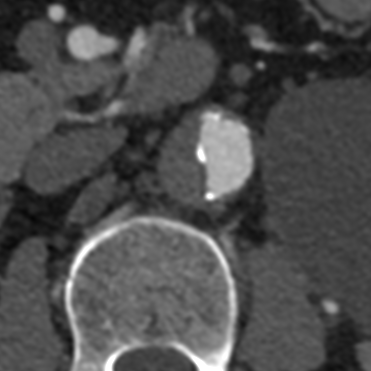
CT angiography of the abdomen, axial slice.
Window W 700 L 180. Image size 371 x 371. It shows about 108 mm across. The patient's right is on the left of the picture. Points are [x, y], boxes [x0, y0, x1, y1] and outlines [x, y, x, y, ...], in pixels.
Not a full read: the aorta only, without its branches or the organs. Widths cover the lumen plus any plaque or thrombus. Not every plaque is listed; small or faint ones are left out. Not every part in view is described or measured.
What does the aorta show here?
Abdominal aorta outline [206, 104, 232, 108, 251, 134, 251, 169, 246, 183, 229, 202, 219, 206, 204, 206, 179, 197, 160, 171, 167, 134, 188, 113]: dissection, measuring 30 by 27 mm. True lumen: outline [209, 118, 232, 120, 244, 127, 251, 155, 251, 169, 244, 181, 217, 196, 206, 185, 206, 155, 200, 142, 201, 128], on the left side, about 310 HU. Non-calcified wall material: [177, 165], on the right side; [227, 197], on the left posterior side. Calcified plaque: [201, 155]; [210, 196], along the posterior wall; [215, 117], on the anterior side.